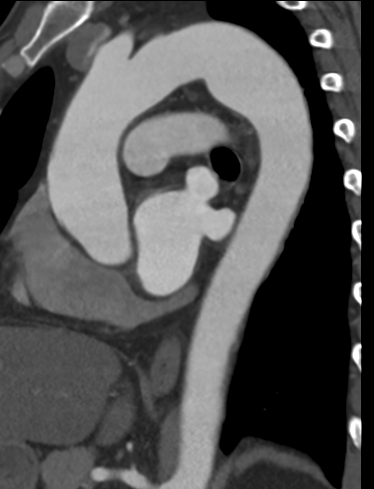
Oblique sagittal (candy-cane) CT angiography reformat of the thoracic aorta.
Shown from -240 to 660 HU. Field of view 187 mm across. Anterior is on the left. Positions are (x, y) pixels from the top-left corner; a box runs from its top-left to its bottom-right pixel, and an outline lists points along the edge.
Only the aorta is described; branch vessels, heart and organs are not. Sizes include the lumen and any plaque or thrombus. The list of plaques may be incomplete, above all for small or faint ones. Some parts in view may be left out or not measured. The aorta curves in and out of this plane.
FINDINGS
Aorta from the ascending part to the diaphragm (47, 23)-(310, 488): mildly dilated in the descending part.
Impression:
Mild dilatation of the descending thoracic aorta.